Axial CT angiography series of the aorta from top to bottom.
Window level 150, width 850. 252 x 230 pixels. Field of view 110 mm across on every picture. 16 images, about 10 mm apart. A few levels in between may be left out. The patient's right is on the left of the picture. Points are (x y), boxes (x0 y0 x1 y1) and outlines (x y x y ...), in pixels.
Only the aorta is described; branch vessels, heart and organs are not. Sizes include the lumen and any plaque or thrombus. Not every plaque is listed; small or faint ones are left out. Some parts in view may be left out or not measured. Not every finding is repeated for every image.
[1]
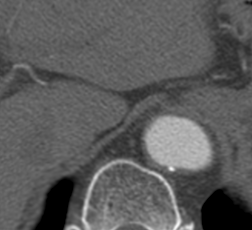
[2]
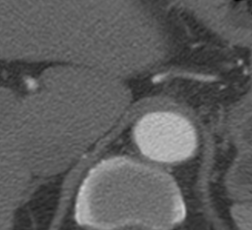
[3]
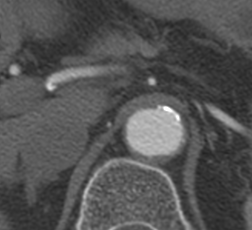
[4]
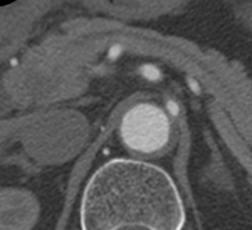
Image 3. Aorta outline (151 102 167 103 175 108 186 127 183 147 173 158 162 164 147 164 141 161 133 153 127 138 128 119 142 105): mildly dilated, 28 x 26 mm. Contrast-filled lumen: (153 133). Non-calcified wall material: (152 105), on the anterior side; (156 160), on the posterior side.
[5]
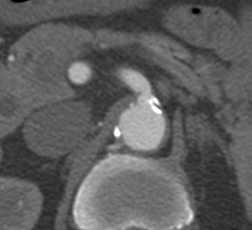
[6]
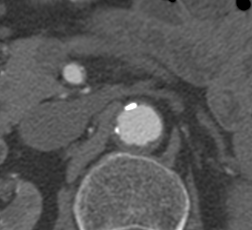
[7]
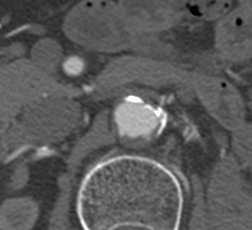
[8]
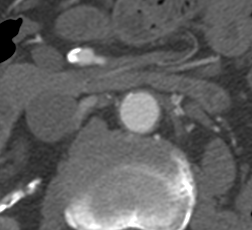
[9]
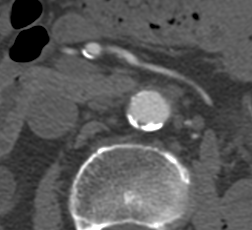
Image 6. Abdominal aorta outline (130 102 150 103 163 116 164 135 161 141 147 152 128 150 114 134 114 119 121 108): single lumen, without aneurysm or stenosis, diameter about 22 mm. Contrast-filled lumen: (140 125). Non-calcified wall material: (141 149), along the posterior wall. Calcified plaque: (117 130), on the right side; (131 106), along the anterior wall.
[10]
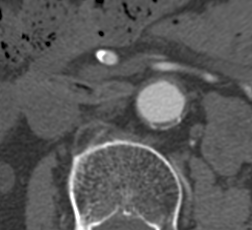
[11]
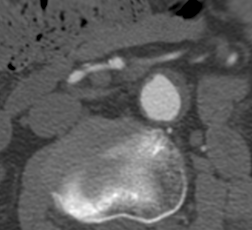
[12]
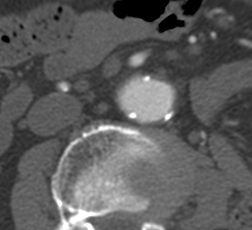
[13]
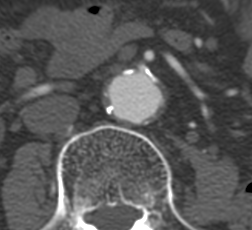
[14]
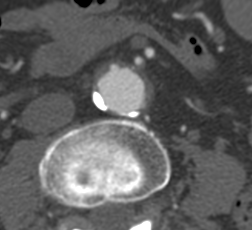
Image 14. Abdominal aorta outline (119 60 135 63 150 80 152 96 136 118 113 118 93 102 96 77 107 65): mildly dilated, about 26 mm across. Contrast-filled lumen: (122 90). Non-calcified wall material: (140 72), on the left anterior side. Calcified plaque: (100 105), along the right posterior wall; (132 114), along the posterior wall.
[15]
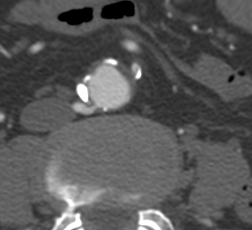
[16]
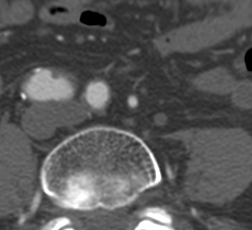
Image 16. Right iliac artery (66 89): no dissection or stenosis seen. Left iliac artery outline (92 83 102 83 107 88 107 98 101 105 91 105 87 101 87 88): single lumen, without aneurysm or stenosis, short axis about 9 mm (oblique cut).
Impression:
Mild dilatation of the aorta, seen from images 3 to 14. No dissection or stenosis on these images. Atherosclerosis, with calcified plaque and non-calcified plaque or thrombus.